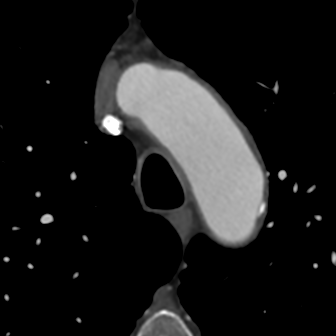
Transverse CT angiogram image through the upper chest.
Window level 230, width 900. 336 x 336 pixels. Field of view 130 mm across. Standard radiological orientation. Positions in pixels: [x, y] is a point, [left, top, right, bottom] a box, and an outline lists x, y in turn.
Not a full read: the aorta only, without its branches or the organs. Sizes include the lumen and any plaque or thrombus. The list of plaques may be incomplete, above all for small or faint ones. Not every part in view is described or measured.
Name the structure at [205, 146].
Contrast-filled lumen of the aortic arch.
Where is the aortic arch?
Outline [137, 64, 149, 64, 156, 69, 184, 74, 217, 102, 240, 132, 261, 170, 261, 195, 264, 198, 262, 219, 240, 240, 226, 240, 211, 229, 191, 181, 177, 158, 137, 115, 126, 113, 119, 106, 118, 83, 121, 76].
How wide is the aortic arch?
Seen along its length, about 27 mm in width.
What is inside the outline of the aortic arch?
Contrast-filled lumen: about 390 HU. Calcified plaque: [262, 208].
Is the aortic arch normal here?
No aneurysm, dissection or stenosis.